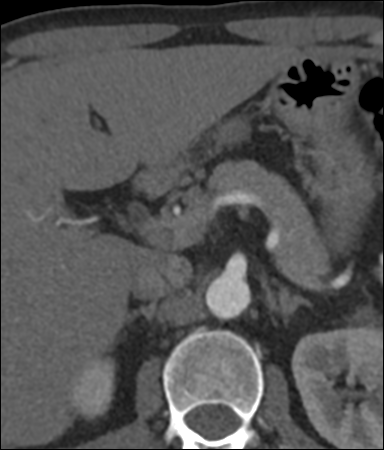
Axial CT angiography image of the aorta.
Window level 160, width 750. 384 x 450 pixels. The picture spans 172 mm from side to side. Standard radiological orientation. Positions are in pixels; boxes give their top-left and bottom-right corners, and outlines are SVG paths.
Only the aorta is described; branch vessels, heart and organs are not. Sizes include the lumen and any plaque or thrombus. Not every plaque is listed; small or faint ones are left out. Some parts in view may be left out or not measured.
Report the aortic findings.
[{"segment": "aorta", "location": "x1=207 y1=273 x2=248 y2=317", "finding": "not aneurysmal, dissected or narrowed", "size": "20 x 18 mm", "contrast-filled lumen": "near 290 HU"}]